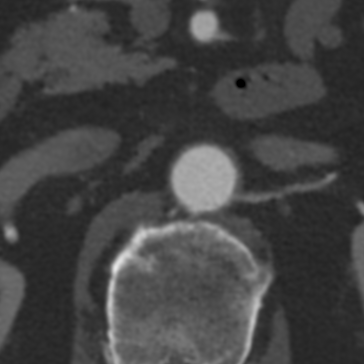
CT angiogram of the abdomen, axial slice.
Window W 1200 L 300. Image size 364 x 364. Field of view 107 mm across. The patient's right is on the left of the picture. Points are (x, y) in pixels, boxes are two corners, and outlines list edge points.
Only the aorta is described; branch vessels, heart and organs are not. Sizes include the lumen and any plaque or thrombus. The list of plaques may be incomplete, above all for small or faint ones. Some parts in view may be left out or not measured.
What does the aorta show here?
Abdominal aorta: (171, 145)-(237, 212)
- finding: no aneurysm, dissection or stenosis
- size: measuring 21 by 20 mm